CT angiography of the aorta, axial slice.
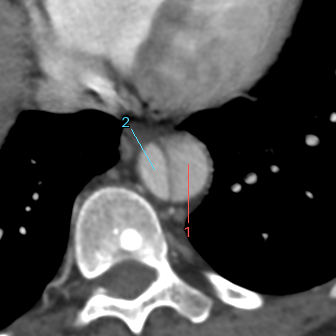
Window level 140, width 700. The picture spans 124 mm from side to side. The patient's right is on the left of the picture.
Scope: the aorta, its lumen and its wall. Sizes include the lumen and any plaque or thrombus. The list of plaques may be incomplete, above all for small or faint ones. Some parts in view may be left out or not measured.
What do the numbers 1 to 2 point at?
1. False lumen of the aorta.
2. True lumen of the aorta.
Dissection of the aorta.